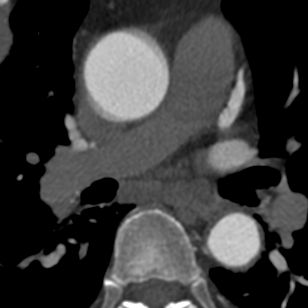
Transverse CT angiography image through the chest.
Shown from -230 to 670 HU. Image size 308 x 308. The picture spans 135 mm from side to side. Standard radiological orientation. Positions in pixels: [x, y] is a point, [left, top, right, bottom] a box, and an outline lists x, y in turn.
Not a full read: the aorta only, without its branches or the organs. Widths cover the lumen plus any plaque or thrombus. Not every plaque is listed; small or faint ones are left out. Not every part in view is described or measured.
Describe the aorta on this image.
Ascending aorta [82, 29, 168, 125]: wider than usual, diameter about 41 mm.
Descending aorta [210, 214, 258, 263]: not aneurysmal, dissected or narrowed, measuring 22 by 22 mm. Contrast-filled lumen: near 460 HU.